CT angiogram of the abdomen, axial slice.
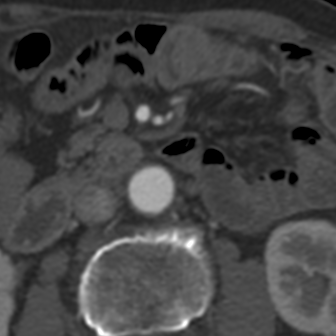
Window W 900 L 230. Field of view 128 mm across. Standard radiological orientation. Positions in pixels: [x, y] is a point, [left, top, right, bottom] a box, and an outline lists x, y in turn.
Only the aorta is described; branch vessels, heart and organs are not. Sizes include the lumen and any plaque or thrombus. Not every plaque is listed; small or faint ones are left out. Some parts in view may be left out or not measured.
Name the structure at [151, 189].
Patent lumen of the abdominal aorta.
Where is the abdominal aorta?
Outline [148, 168, 160, 168, 171, 181, 169, 199, 158, 211, 139, 208, 130, 195, 133, 178].
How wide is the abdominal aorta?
Diameter about 16 mm.
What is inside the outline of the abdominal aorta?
Patent lumen: near 370 HU.
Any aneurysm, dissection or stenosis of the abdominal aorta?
Not aneurysmal, dissected or narrowed.